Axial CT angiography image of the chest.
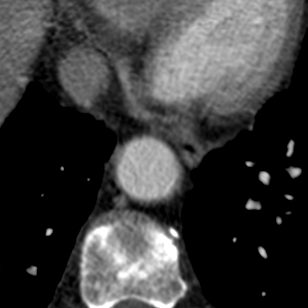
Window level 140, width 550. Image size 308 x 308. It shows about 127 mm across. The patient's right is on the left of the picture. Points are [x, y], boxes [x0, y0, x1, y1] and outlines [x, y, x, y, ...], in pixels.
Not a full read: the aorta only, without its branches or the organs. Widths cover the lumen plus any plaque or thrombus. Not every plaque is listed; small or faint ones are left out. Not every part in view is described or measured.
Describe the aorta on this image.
[{"segment": "descending aorta", "location": "[117, 136, 179, 199]", "finding": "not aneurysmal, dissected or narrowed", "size": "about 26 mm across", "lumen": "about 230 HU"}]